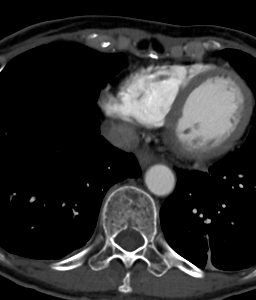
Transverse CT angiography image through the chest.
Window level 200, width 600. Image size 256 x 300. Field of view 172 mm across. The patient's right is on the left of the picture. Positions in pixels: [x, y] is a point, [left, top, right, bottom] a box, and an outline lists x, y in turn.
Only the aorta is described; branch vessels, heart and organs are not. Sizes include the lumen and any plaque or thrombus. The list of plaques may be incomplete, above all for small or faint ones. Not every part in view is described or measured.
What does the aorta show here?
Descending aorta outline [159, 163, 164, 163, 174, 175, 173, 188, 165, 195, 153, 193, 144, 180, 147, 169]: no aneurysm, dissection or stenosis, 22 x 20 mm. Patent lumen: near 300 HU.